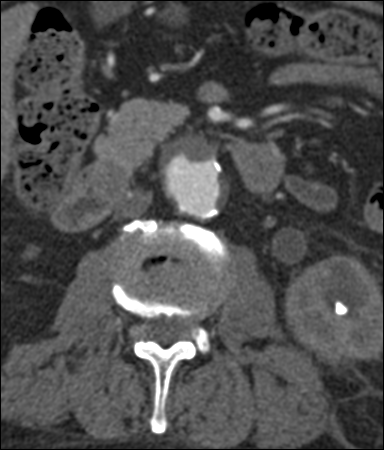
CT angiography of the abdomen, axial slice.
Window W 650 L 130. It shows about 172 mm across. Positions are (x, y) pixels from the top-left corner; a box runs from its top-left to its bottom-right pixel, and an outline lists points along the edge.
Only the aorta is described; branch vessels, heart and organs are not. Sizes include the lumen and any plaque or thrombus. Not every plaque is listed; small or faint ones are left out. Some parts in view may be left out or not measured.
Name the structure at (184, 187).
Patent lumen of the abdominal aorta.
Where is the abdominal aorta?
(161, 138)-(225, 218).
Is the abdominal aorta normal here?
Aneurysmal.
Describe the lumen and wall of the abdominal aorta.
Patent lumen: (184, 187), about 270 HU. Non-calcified plaque or thrombus: (171, 199), on the right posterior side; outline (183, 138) (197, 138) (206, 143) (212, 150) (212, 159) (205, 162) (189, 162) (182, 155) (176, 156) (167, 168) (168, 188) (165, 188) (161, 173) (161, 154) (174, 141), on the anterior side; outline (220, 175) (224, 177) (225, 200) (222, 208) (217, 210) (215, 201) (219, 194) (219, 185) (216, 177), on the left posterior side. Calcified plaque: (213, 212), along the left posterior wall; (217, 166), along the left wall.
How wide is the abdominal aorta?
About 27 mm wide, cut at a slant.